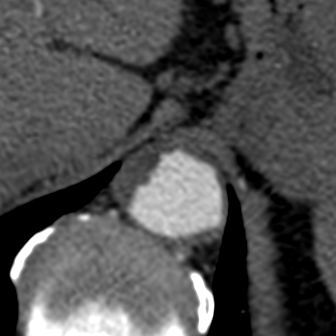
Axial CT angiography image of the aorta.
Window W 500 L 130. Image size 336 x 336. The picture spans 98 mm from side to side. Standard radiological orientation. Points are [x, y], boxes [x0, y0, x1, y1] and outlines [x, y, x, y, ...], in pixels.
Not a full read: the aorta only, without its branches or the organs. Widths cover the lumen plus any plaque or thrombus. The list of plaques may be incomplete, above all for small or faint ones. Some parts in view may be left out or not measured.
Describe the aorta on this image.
Aorta outline [147, 153, 180, 153, 205, 164, 219, 187, 219, 220, 203, 230, 175, 237, 154, 234, 143, 227, 124, 204, 122, 178, 129, 164]: single lumen, without aneurysm or stenosis, measuring 30 by 24 mm. Non-calcified wall material: outline [147, 153, 160, 153, 158, 167, 148, 184, 137, 188, 135, 201, 128, 208, 122, 197, 124, 172, 133, 160], along the right anterior wall, near 20 HU.